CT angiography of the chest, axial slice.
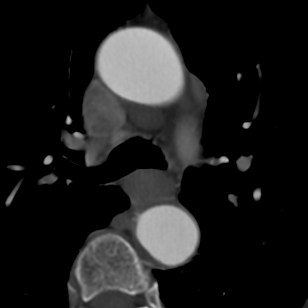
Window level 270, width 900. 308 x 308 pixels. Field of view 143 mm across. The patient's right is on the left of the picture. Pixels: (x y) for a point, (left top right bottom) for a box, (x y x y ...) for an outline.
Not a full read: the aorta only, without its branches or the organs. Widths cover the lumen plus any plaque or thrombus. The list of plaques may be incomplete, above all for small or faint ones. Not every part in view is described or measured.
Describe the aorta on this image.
Ascending aorta (98 26 182 104): no aneurysm, dissection or stenosis, about 34 mm wide, cut at a slant.
Descending thoracic aorta (136 206 197 264): single lumen, without aneurysm or stenosis, measuring 29 by 27 mm. Non-calcified wall material: outline (137 243 157 259 159 264 147 261 140 254), on the right posterior side, near 20 HU.